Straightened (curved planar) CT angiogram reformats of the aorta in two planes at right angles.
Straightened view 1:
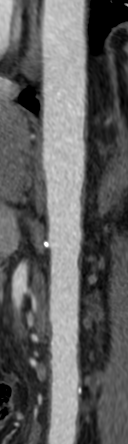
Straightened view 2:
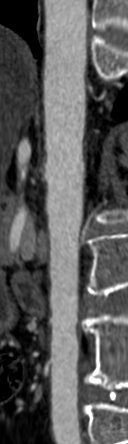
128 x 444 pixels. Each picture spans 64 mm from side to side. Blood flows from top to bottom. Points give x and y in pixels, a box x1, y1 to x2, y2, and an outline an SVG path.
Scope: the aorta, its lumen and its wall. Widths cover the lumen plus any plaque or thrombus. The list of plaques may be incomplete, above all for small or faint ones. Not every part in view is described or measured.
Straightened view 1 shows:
Aorta from the descending thoracic part to the abdominal part outline M41 0H86L84 21L88 26L83 43V170L78 197L80 238L76 258L75 363L80 390L76 395L73 443H51L49 439L53 393L52 250L43 164L45 85Z: single lumen, without aneurysm or stenosis, greatest width here about 22 mm. Non-calcified plaque or thrombus: (x=86, y=29), near 20 HU.
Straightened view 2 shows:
Aorta from the descending thoracic part to the abdominal part outline M40 0H91L86 12L82 78L85 94L81 140L83 169L74 327L77 341L76 413L80 439L76 443H58L52 421L51 233L45 177L48 156L44 96L46 58L36 46Z: single lumen, without aneurysm or stenosis, greatest width here about 24 mm.
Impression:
No aneurysm, dissection or stenosis here. Atherosclerosis, with non-calcified plaque or thrombus.